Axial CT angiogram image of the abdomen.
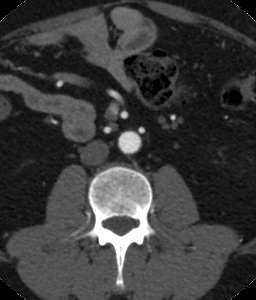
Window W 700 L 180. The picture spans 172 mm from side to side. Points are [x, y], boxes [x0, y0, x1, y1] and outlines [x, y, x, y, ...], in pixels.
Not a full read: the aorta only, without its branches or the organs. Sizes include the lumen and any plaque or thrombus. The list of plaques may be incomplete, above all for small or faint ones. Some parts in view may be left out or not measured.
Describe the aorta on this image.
Abdominal aorta outline [125, 132, 134, 132, 140, 139, 140, 145, 133, 152, 124, 153, 119, 146, 119, 138]: normal, diameter about 15 mm.